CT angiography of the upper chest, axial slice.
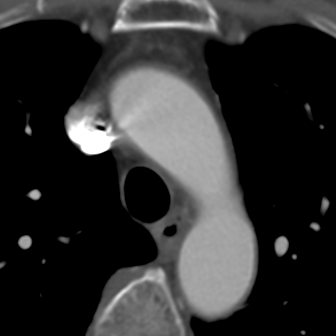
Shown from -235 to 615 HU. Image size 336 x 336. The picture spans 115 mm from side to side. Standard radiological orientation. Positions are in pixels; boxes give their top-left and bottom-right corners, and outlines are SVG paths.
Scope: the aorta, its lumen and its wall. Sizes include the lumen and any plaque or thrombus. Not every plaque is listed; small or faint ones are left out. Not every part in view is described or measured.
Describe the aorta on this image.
Aortic arch outline M140 70L163 72L188 86L206 106L222 143L228 196L251 235V271L244 292L218 312L198 308L188 298L180 276L182 249L204 215V202L189 185L124 136L114 116L117 85Z: single lumen, without aneurysm or stenosis, cut lengthwise, about 27 mm wide. Contrast-filled lumen: about 320 HU.